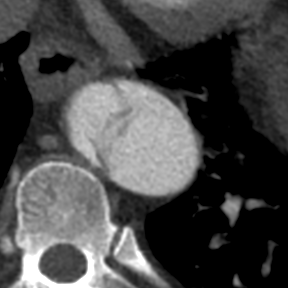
CT angiography of the chest, axial slice.
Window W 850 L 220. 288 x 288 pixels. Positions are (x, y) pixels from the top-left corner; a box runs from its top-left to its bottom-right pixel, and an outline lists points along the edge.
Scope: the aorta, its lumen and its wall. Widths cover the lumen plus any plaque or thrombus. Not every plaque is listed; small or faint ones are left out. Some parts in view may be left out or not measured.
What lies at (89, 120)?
True lumen of the descending thoracic aorta.
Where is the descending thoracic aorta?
(68, 78)-(198, 194).
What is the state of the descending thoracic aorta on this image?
Dissected, with a true and a false lumen.
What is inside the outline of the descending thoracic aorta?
True lumen: outline (122, 78) (147, 85) (150, 90) (144, 91) (144, 96) (133, 107) (111, 118) (109, 152) (105, 159) (99, 159) (100, 167) (92, 167) (73, 146) (68, 134) (70, 100) (87, 83) (92, 83) (94, 90) (96, 83), on the right anterior side. False lumen: outline (151, 90) (166, 97) (182, 113) (196, 138) (198, 150) (198, 164) (191, 178) (179, 190) (166, 194) (133, 192) (117, 185) (107, 175) (112, 118) (133, 108), on the left posterior side, near 390 HU.